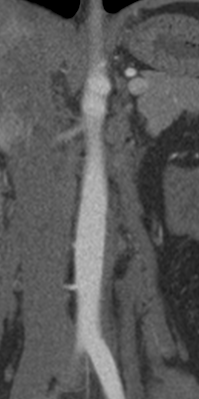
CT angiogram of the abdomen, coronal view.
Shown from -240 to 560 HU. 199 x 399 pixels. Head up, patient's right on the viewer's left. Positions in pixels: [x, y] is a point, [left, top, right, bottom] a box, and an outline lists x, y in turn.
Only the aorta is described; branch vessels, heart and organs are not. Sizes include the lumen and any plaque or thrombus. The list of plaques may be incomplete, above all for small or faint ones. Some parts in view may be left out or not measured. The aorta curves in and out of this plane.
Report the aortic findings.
Aorta from the diaphragm to the abdominal part outline [95, 55, 105, 61, 101, 68, 110, 85, 104, 97, 104, 114, 98, 131, 107, 199, 98, 320, 101, 337, 111, 355, 89, 355, 77, 346, 76, 335, 79, 297, 75, 288, 74, 244, 83, 171, 88, 162, 86, 131, 78, 130, 85, 122, 82, 103]: no aneurysm, dissection or stenosis.